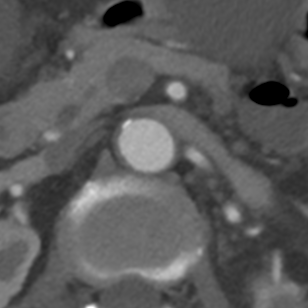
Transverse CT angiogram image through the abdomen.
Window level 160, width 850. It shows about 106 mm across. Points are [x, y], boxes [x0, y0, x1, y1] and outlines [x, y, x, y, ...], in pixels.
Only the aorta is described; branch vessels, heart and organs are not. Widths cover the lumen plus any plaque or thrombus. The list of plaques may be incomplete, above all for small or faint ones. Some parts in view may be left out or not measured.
Findings:
Abdominal aorta [120, 120, 172, 169]: not aneurysmal, dissected or narrowed, 20 x 17 mm.
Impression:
No aneurysm, dissection or stenosis here.